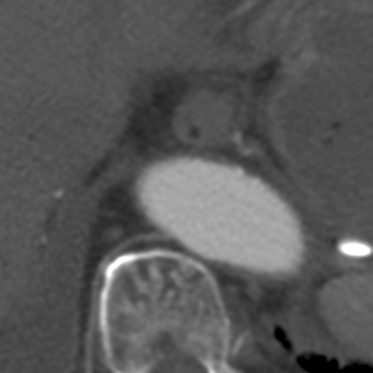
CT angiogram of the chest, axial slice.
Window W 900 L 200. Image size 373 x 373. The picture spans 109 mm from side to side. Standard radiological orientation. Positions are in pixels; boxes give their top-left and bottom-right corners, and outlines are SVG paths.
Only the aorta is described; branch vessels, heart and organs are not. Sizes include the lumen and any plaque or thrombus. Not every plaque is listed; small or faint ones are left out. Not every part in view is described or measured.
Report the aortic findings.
Descending thoracic aorta x1=142 y1=160 x2=300 y2=269: no aneurysm, dissection or stenosis, seen along its length, about 26 mm in width.